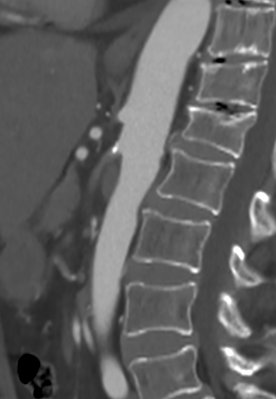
CT angiogram of the abdomen, sagittal view.
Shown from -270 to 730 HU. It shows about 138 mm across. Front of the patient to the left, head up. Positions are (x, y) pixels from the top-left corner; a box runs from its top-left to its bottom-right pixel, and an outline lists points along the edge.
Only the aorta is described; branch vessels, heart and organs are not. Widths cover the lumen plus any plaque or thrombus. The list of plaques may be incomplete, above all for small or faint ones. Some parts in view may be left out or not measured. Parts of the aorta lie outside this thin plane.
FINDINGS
Aorta from the descending thoracic part to the abdominal part outline (176, 0) (207, 0) (208, 18) (186, 58) (157, 169) (135, 208) (116, 294) (107, 321) (99, 326) (94, 308) (87, 303) (94, 301) (97, 246) (123, 168) (123, 153) (115, 148) (123, 134) (124, 108) (144, 49) (164, 11): single lumen, without aneurysm or stenosis, up to about 23 mm wide on this picture. Wall calcification: (115, 149).
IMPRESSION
No aneurysm, dissection or stenosis here. Atherosclerosis, with calcified plaque.